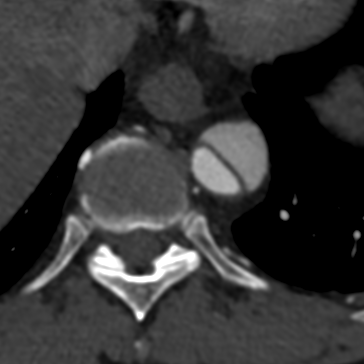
Axial CT angiogram image of the chest.
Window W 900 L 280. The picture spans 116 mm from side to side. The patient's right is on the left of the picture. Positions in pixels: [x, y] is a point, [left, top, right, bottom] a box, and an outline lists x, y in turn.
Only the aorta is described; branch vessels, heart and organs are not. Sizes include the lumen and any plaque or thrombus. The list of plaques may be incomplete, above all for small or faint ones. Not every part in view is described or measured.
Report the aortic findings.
Descending thoracic aorta: outline [217, 125, 254, 125, 258, 129, 264, 144, 264, 172, 253, 189, 224, 195, 207, 189, 194, 176, 192, 152, 200, 138]
- finding: dissection
- size: measuring 25 by 23 mm
- true lumen: [212, 174], along the right posterior wall, near 430 HU
- false lumen: [242, 147], on the left anterior side, about 300 HU